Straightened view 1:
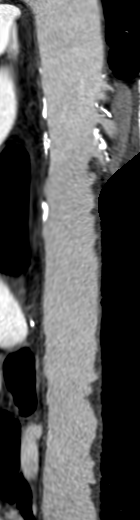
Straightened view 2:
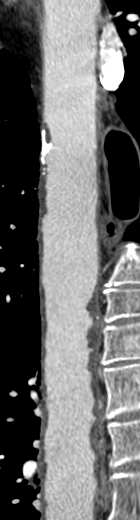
CT angiogram: the aorta straightened along its center line, two perpendicular views.
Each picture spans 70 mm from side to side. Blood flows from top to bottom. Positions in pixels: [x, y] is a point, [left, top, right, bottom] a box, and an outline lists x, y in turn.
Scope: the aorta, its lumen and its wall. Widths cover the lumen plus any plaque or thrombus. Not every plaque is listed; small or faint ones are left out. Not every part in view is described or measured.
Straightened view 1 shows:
Aorta from the ascending part to the descending thoracic part outline [24, 0, 96, 0, 103, 81, 113, 88, 103, 101, 111, 113, 102, 132, 107, 148, 94, 171, 100, 184, 94, 519, 45, 519, 42, 509, 50, 417, 43, 415, 42, 386, 47, 170, 41, 53, 35, 13]: no aneurysm, dissection or stenosis, up to about 31 mm wide on this picture. Non-calcified wall material: [93, 453]; [94, 212]; [95, 189]. Calcified plaque: [44, 113]; [44, 206]; [46, 145]; [102, 146]; [103, 76]; [109, 114].
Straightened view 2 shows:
Aorta from the ascending part to the descending thoracic part outline [44, 0, 99, 3, 94, 20, 95, 92, 104, 99, 94, 112, 94, 286, 100, 314, 93, 365, 97, 408, 89, 428, 95, 429, 98, 454, 94, 456, 96, 493, 91, 519, 45, 519, 42, 511, 48, 426, 41, 300, 46, 297, 40, 162]: no aneurysm, dissection or stenosis, greatest width here about 27 mm. Non-calcified wall material: [91, 333]; [92, 438]. Calcified plaque: [45, 147].
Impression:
No aneurysm, dissection or stenosis here. Calcified and non-calcified wall material.